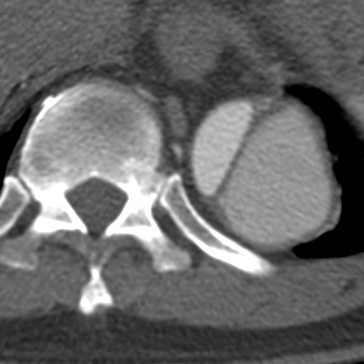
Transverse CT angiography image through the aorta.
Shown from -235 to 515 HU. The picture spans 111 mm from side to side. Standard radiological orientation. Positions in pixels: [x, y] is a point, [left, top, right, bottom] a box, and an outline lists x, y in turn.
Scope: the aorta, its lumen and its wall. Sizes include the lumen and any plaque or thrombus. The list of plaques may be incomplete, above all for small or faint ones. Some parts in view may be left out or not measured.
Aorta:
Aorta outline [240, 95, 291, 99, 324, 132, 335, 185, 333, 218, 320, 234, 298, 247, 277, 252, 248, 247, 222, 225, 193, 185, 189, 172, 193, 133, 213, 108]: dissected and aneurysmal, measuring 51 by 42 mm. True lumen: [223, 128], on the right anterior side, near 300 HU. False lumen: outline [287, 108, 304, 117, 313, 135, 330, 192, 328, 210, 320, 214, 322, 223, 306, 230, 299, 239, 265, 245, 247, 239, 231, 227, 224, 210, 226, 205, 220, 199, 228, 197, 229, 181, 248, 140, 268, 126, 269, 117, 285, 114], on the left posterior side, about 200 HU. Non-calcified wall material: outline [223, 183, 227, 187, 217, 196, 224, 213, 220, 217, 204, 199, 216, 195], on the right posterior side; outline [271, 96, 291, 99, 295, 104, 268, 116, 262, 127, 252, 130, 253, 115, 268, 107], on the anterior side; outline [308, 113, 324, 133, 333, 174, 330, 180, 325, 178, 314, 134, 305, 119], on the left anterior side.
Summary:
Aneurysm with dissection of the aorta.